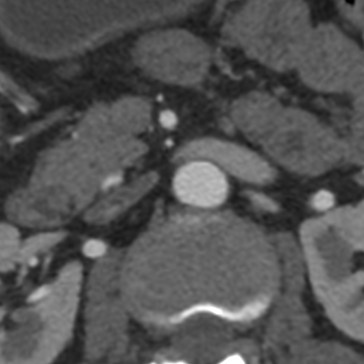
Transverse CT angiogram image through the abdomen.
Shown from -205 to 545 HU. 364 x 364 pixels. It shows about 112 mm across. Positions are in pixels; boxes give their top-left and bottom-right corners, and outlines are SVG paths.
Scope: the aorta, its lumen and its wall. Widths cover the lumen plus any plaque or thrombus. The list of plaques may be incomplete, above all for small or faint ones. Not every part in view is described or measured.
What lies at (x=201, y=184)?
Contrast-filled lumen of the abdominal aorta.
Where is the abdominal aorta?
Outline M193 162H207L224 177V195L216 203L197 205L177 194L179 171Z.
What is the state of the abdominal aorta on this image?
Single lumen, without aneurysm or stenosis.
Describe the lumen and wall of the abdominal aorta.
Contrast-filled lumen: about 310 HU.
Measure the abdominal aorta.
About 14 mm across.